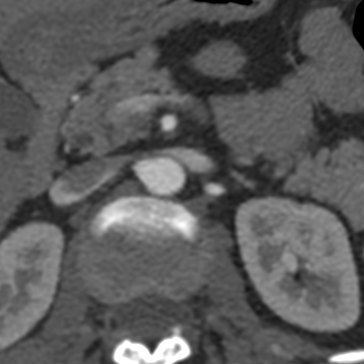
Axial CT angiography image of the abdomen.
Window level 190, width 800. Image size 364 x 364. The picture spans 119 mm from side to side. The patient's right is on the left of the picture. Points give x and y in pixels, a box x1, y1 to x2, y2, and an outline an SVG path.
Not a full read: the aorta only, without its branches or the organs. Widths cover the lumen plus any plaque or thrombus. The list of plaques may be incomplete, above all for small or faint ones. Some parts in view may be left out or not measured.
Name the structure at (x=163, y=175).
Patent lumen of the abdominal aorta.
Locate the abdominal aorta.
Outline M158 160H169L179 168V185L175 189L156 191L141 178L139 167L144 162Z.
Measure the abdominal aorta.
Short axis about 10 mm (oblique cut).
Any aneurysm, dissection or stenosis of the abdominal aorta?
Unremarkable.
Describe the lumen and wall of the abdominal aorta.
Patent lumen: near 350 HU.